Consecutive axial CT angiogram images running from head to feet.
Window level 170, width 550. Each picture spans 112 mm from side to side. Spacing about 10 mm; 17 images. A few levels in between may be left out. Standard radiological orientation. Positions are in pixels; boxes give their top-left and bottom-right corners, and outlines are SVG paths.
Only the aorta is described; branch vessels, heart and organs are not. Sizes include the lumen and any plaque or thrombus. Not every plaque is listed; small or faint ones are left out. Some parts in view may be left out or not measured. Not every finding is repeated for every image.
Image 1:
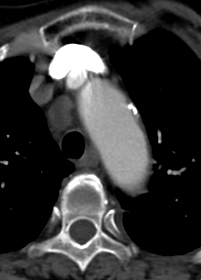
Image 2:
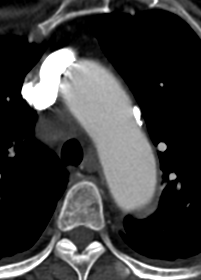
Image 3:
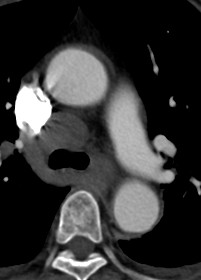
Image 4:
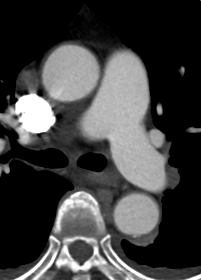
Image 4. Ascending aorta outline M61 45H78L86 49L95 58L99 69V77L93 89L85 96L73 101H56L48 95L42 83L45 62Z: no aneurysm, dissection or stenosis, diameter about 32 mm. Descending thoracic aorta outline M132 193L145 194L156 204L158 209L155 226L140 237L123 235L118 230L114 219V209L117 203Z: single lumen, without aneurysm or stenosis, about 25 mm across.
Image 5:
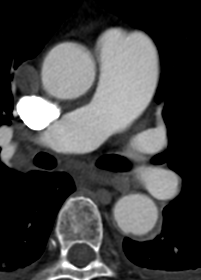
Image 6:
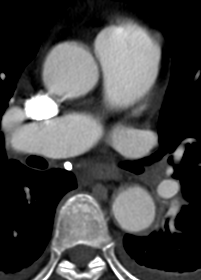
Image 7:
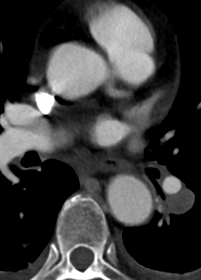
Image 6. Ascending aorta outline M64 42H76L84 45L96 61L97 81L84 95L61 98L44 83V62L50 51L56 45Z: no aneurysm, dissection or stenosis, 32 x 31 mm. Descending thoracic aorta outline M131 183L144 186L155 197L157 205L155 218L146 228L138 231L122 229L111 218L109 210L110 200L115 191Z: single lumen, without aneurysm or stenosis, diameter about 27 mm.
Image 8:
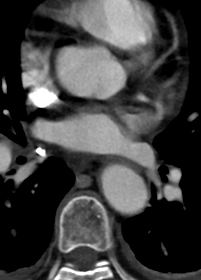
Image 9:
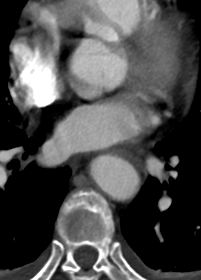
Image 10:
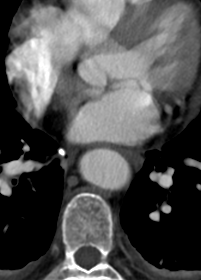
Image 8. Descending thoracic aorta outline M105 164L126 165L143 180L146 198L144 205L139 210L132 213L116 210L99 191L97 172Z: no aneurysm, dissection or stenosis, short axis about 23 mm (oblique cut). Non-calcified plaque or thrombus: (x=99, y=176), on the right anterior side.
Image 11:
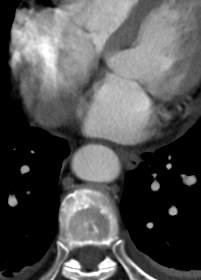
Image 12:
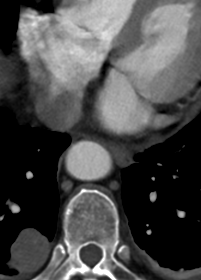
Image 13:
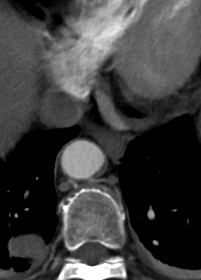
Image 13. Descending thoracic aorta outline M77 140L91 142L104 155L107 167L97 179H78L68 175L63 170L61 164L63 151L68 145Z: not aneurysmal, dissected or narrowed, measuring 26 by 22 mm. Non-calcified plaque or thrombus: (x=99, y=173), along the left posterior wall.
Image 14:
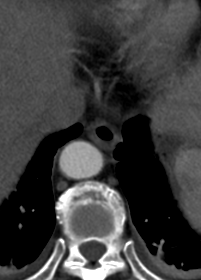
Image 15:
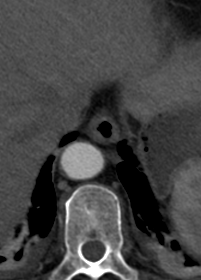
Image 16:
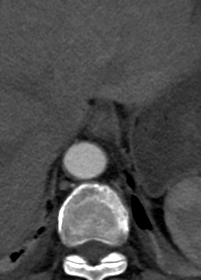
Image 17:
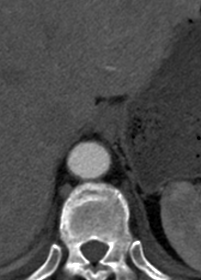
Image 16. Descending thoracic aorta outline M79 142L95 145L105 158L103 169L95 176L85 180H73L63 170L65 154L73 145Z: single lumen, without aneurysm or stenosis, 24 x 21 mm.
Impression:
No aneurysm, dissection or stenosis on these images. Atherosclerosis, with calcified and non-calcified wall material.